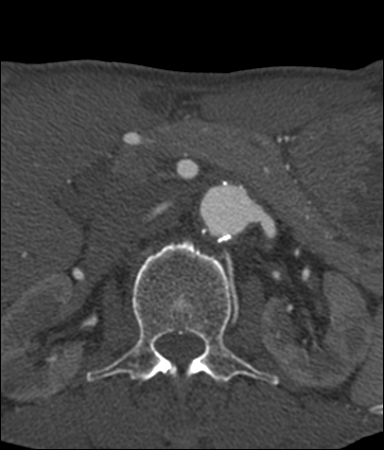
Axial CT angiography image of the abdomen.
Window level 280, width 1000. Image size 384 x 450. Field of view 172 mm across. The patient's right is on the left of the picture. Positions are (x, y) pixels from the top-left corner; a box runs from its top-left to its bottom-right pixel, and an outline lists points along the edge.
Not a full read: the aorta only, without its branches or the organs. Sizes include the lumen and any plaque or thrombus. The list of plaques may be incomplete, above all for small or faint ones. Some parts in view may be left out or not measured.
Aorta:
Abdominal aorta outline (223, 179) (239, 182) (248, 197) (263, 212) (260, 221) (250, 222) (227, 243) (219, 243) (210, 234) (202, 234) (195, 219) (197, 202): mildly dilated, about 27 mm across. Non-calcified plaque or thrombus: (200, 221), on the right side, about 60 HU. Wall calcification: (203, 231), on the right posterior side; (224, 183), on the anterior side; (226, 237), along the posterior wall.
Summary:
Mild dilatation of the abdominal aorta. Calcified and non-calcified wall material.